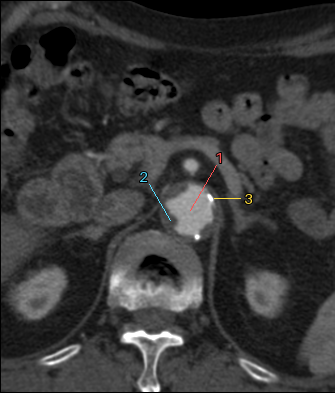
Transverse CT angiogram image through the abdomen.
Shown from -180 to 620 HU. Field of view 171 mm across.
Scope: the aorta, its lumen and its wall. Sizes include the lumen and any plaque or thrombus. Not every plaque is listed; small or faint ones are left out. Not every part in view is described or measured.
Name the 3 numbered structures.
1. Lumen of the abdominal aorta.
2. Non-calcified wall material in the abdominal aorta.
3. Calcified plaque in the abdominal aorta.
Mild dilatation of the abdominal aorta. Atherosclerosis, with calcified plaque and non-calcified plaque or thrombus.